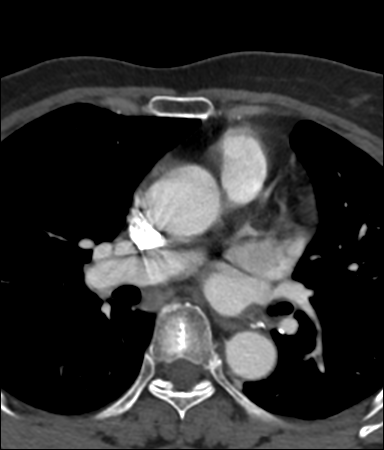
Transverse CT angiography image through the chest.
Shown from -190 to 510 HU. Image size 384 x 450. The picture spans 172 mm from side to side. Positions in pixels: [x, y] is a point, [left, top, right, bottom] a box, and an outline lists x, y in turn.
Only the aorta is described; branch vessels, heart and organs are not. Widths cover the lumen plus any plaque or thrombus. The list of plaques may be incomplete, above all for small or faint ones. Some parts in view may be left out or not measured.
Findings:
Ascending aorta outline [187, 167, 200, 168, 212, 179, 218, 195, 218, 207, 215, 218, 202, 231, 173, 236, 165, 230, 156, 230, 144, 218, 144, 200, 156, 183, 175, 179]: no aneurysm, dissection or stenosis, diameter about 32 mm.
Descending thoracic aorta outline [241, 332, 256, 332, 272, 344, 275, 360, 265, 375, 256, 378, 242, 377, 237, 375, 227, 362, 227, 343]: single lumen, without aneurysm or stenosis, measuring 23 by 21 mm.
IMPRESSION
No aneurysm, dissection or stenosis here.